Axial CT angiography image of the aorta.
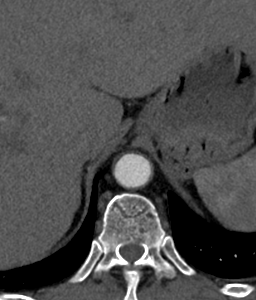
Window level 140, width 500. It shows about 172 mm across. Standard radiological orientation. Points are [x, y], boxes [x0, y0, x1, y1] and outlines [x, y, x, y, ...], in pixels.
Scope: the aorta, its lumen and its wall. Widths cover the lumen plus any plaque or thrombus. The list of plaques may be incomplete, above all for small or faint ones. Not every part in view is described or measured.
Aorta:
Aorta [116, 155, 149, 186]: no aneurysm, dissection or stenosis, diameter about 22 mm.
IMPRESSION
No aneurysm, dissection or stenosis here.